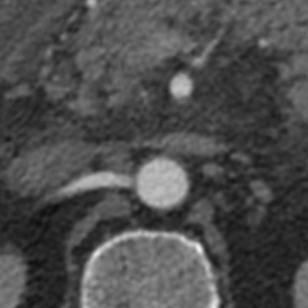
Axial CT angiography image of the abdomen.
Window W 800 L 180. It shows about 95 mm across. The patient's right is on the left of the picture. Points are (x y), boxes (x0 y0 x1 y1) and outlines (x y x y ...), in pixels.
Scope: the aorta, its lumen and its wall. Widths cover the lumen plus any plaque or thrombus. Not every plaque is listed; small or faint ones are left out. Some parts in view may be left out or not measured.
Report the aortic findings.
Abdominal aorta: (137 160 186 206)
- finding: no aneurysm, dissection or stenosis
- size: measuring 16 by 14 mm